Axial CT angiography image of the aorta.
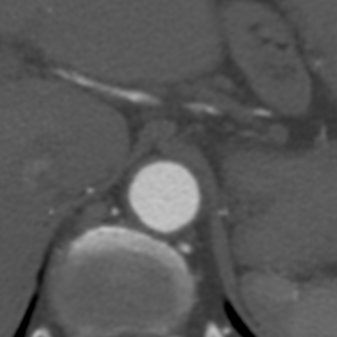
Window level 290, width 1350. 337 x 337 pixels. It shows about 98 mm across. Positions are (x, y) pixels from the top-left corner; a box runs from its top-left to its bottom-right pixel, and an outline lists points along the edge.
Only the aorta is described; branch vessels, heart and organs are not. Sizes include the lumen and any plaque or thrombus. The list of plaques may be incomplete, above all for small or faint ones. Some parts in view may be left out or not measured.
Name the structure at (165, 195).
Contrast-filled lumen of the aorta.
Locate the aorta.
Outline (156, 160) (184, 165) (198, 184) (200, 203) (196, 216) (174, 231) (156, 231) (147, 226) (128, 200) (132, 177).
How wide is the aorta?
Measuring 22 by 20 mm.
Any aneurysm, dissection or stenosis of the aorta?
Single lumen, without aneurysm or stenosis.
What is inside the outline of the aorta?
Contrast-filled lumen: near 610 HU.